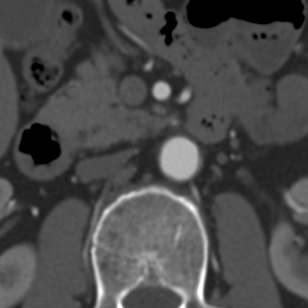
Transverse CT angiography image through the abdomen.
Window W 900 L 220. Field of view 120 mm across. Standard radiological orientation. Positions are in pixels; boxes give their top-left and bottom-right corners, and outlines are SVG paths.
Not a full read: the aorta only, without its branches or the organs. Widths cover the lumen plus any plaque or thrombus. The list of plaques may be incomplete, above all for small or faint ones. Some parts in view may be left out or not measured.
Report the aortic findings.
Abdominal aorta x1=152 y1=137 x2=205 y2=179: not aneurysmal, dissected or narrowed, about 16 mm wide, cut at a slant. Non-calcified plaque or thrombus: (x=156, y=152), along the right wall, near -30 HU.